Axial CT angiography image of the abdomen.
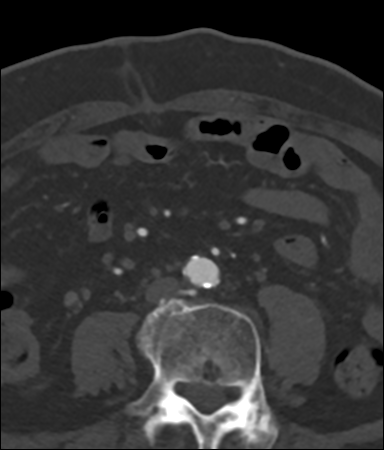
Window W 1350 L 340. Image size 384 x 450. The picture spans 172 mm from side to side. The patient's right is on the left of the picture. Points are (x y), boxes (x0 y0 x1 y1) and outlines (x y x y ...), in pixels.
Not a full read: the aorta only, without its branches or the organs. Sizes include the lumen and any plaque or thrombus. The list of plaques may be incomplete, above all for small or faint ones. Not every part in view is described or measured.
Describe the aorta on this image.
Abdominal aorta (183 255 219 288): not aneurysmal, dissected or narrowed, about 13 mm wide, cut at a slant. Contrast-filled lumen: (202 271). Wall calcification: (195 257), along the right anterior wall; (207 285), along the left posterior wall.